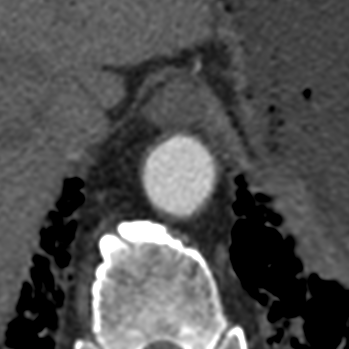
CT angiography of the aorta, axial slice.
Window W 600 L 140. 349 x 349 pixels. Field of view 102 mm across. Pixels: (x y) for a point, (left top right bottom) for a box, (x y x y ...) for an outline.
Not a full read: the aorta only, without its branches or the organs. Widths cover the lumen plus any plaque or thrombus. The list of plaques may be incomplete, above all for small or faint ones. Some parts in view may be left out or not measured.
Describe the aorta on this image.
[{"segment": "aorta", "location": "(144 135 210 220)", "finding": "no aneurysm, dissection or stenosis", "size": "short axis about 20 mm (oblique cut)", "contrast-filled lumen": "outline (172 138 189 138 210 157 210 187 189 212 167 210 153 200 146 186 146 164 151 154)", "non-calcified wall material": "outline (153 201 167 211 189 214 190 218 166 220 151 208), along the posterior wall"}]